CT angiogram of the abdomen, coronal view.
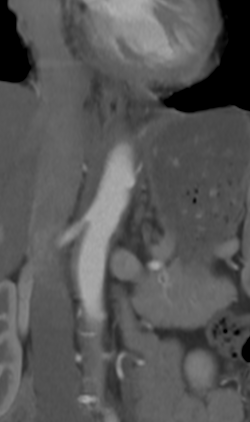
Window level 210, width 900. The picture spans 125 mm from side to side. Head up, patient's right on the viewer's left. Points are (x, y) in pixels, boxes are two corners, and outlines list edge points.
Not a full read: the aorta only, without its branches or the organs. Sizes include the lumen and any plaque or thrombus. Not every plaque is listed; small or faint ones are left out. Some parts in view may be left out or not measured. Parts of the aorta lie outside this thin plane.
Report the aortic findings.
Abdominal aorta outline (118, 147) (124, 147) (127, 152) (134, 181) (106, 243) (100, 290) (101, 319) (88, 319) (80, 290) (73, 286) (79, 283) (72, 276) (76, 270) (69, 260) (76, 254) (74, 250) (81, 249) (76, 247) (76, 240) (89, 226) (87, 212): no aneurysm, dissection or stenosis, cut off-center by this plane. Non-calcified plaque or thrombus: (78, 243).